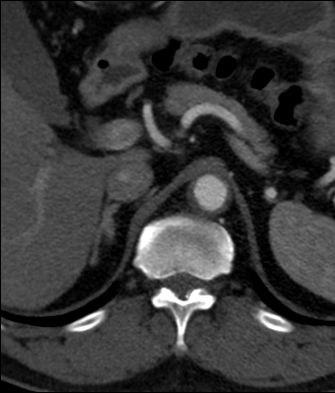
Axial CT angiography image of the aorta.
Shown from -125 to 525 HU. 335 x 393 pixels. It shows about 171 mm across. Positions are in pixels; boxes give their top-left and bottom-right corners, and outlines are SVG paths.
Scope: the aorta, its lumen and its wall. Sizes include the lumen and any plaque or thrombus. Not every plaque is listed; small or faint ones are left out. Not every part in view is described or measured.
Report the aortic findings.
Aorta: outline M204 172L219 173L231 185V203L219 215H200L191 207L187 199V189L191 181Z
- finding: no aneurysm, dissection or stenosis
- size: diameter about 23 mm
- patent lumen: outline M206 174L218 178L226 186L224 201L214 210L205 209L198 202L194 193L198 179Z
- non-calcified plaque or thrombus: (x=195, y=205), nearly circumferential, near 40 HU